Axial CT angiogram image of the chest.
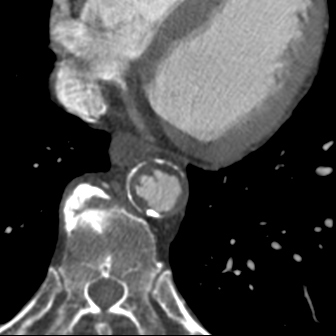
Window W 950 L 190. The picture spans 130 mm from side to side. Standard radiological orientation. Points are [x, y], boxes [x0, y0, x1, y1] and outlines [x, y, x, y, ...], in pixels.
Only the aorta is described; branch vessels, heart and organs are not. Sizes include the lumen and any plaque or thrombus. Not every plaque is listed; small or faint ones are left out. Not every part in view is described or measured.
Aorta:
Descending thoracic aorta outline [151, 157, 174, 163, 184, 175, 188, 186, 186, 201, 175, 214, 141, 214, 126, 194, 124, 174, 139, 159]: non-enhancing thickening of the wall that narrows the lumen, 25 x 23 mm. Lumen: outline [158, 172, 173, 176, 179, 187, 174, 203, 167, 210, 162, 209, 160, 204, 150, 206, 149, 201, 137, 193, 137, 187, 144, 185, 142, 177, 150, 176, 156, 183, 159, 181], taking 35% of the vessel's area. Wall thickening: [143, 202], on the right posterior side; outline [150, 160, 168, 164, 180, 176, 184, 176, 188, 186, 186, 201, 175, 214, 168, 214, 167, 211, 175, 203, 180, 191, 176, 176, 154, 170, 152, 176, 141, 177, 142, 185, 137, 186, 135, 192, 131, 190, 133, 175], on the left anterior side. Calcified plaque: [134, 170], along the right wall; [152, 213], along the posterior wall; [160, 161], along the left anterior wall.
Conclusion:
Non-enhancing wall thickening of the descending thoracic aorta. Calcified plaque.